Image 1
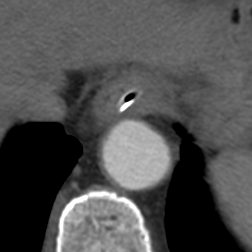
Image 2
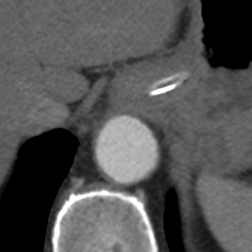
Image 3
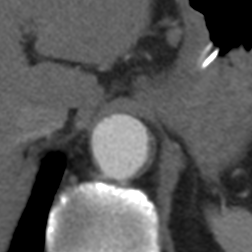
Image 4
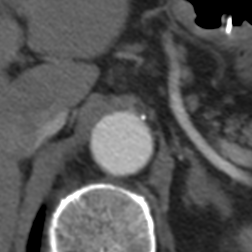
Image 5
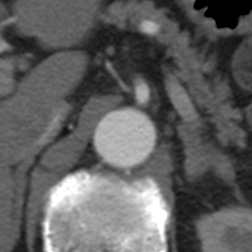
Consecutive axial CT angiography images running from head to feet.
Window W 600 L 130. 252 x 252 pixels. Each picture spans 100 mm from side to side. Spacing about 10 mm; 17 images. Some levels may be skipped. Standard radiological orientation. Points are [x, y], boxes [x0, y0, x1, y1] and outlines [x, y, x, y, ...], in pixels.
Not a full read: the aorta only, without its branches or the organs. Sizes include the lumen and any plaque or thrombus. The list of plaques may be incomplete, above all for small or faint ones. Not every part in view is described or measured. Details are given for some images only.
Image 3. Aorta outline [113, 114, 130, 116, 145, 129, 145, 159, 127, 177, 106, 176, 94, 155, 94, 130]: single lumen, without aneurysm or stenosis, measuring 26 by 21 mm.
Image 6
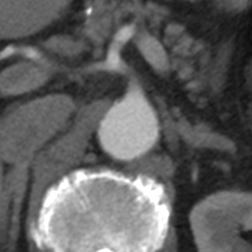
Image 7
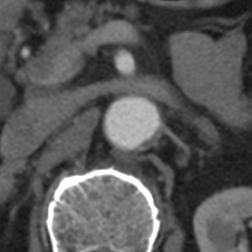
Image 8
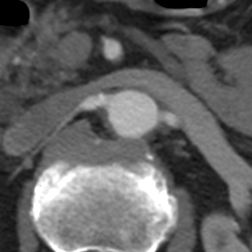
Image 6. Aorta outline [116, 101, 145, 102, 155, 119, 157, 135, 154, 141, 130, 159, 116, 157, 101, 142, 101, 123]: single lumen, without aneurysm or stenosis, diameter about 23 mm.
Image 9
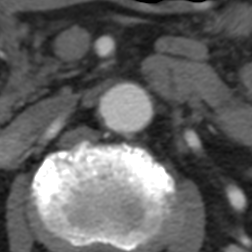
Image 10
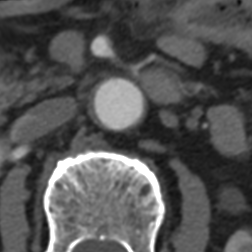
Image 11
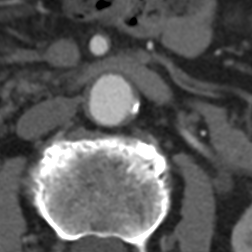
Image 9. Abdominal aorta outline [121, 84, 134, 85, 149, 101, 149, 118, 135, 130, 112, 128, 101, 113, 102, 98]: no aneurysm, dissection or stenosis, measuring 20 by 19 mm.
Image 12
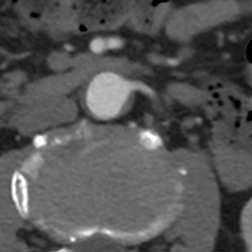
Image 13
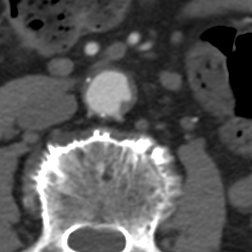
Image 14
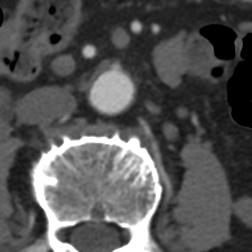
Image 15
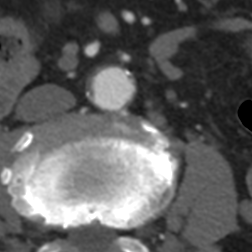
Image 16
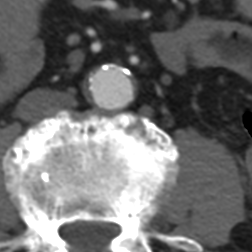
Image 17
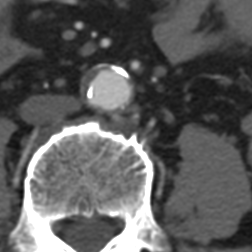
Image 14. Abdominal aorta outline [106, 72, 120, 72, 132, 84, 130, 100, 117, 111, 101, 110, 91, 100, 94, 84]: no aneurysm, dissection or stenosis, measuring 17 by 15 mm.
Conclusion:
No aneurysm, dissection or stenosis on these images. Atherosclerosis, with calcified plaque.